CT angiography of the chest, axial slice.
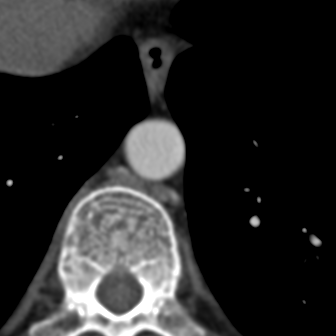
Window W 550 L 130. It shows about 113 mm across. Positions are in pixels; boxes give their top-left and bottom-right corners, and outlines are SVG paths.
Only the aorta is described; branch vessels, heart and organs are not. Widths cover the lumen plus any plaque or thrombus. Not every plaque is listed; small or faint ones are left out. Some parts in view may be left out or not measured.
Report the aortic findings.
Descending thoracic aorta x1=126 y1=122 x2=183 y2=179: normal, about 20 mm across.